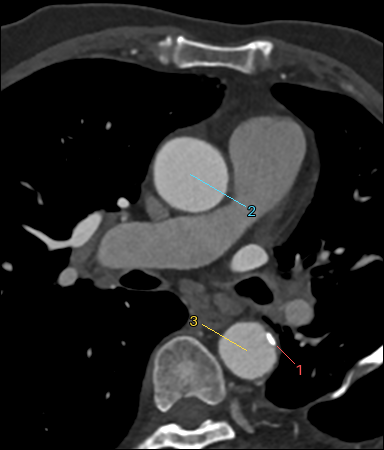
Axial CT angiogram image of the chest.
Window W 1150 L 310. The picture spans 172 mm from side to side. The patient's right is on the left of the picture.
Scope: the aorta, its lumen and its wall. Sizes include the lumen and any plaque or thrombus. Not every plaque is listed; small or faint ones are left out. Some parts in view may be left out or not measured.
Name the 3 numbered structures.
1. Calcified plaque in the descending thoracic aorta.
2. Patent lumen of the ascending aorta.
3. Patent lumen of the descending thoracic aorta.
No aneurysm, dissection or stenosis here. Atherosclerosis, with aortic wall calcification.